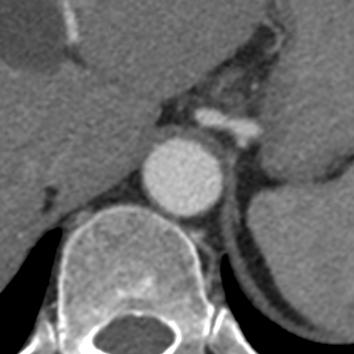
Transverse CT angiogram image through the aorta.
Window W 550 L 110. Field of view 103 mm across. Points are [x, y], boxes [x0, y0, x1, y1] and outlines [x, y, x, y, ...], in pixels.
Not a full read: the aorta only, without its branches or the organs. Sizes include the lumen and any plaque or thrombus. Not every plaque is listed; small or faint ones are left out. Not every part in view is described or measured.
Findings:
Aorta [143, 138, 225, 215]: no aneurysm, dissection or stenosis, 24 x 22 mm.
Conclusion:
No aneurysm, dissection or stenosis here.